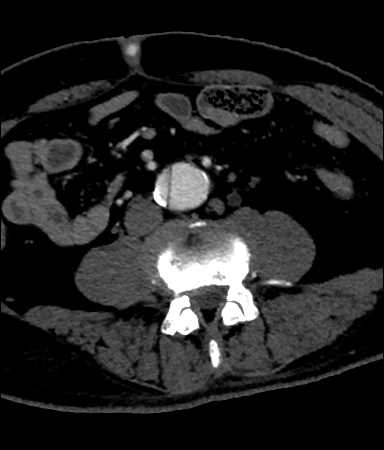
CT angiography of the abdomen, axial slice.
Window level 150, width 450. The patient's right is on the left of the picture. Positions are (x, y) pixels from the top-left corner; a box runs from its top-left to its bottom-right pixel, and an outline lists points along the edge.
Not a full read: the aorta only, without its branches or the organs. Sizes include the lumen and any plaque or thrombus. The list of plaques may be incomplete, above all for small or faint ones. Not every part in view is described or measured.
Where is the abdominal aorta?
(152, 162)-(209, 209).
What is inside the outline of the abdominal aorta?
True lumen: outline (162, 172) (167, 176) (166, 201) (159, 195) (160, 192) (155, 186) (158, 175), on the right side. False lumen: (187, 186), about 240 HU. Wall calcification: (157, 198), along the right posterior wall; (204, 175), on the left anterior side.
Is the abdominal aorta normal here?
Dissected, with a true and a false lumen.